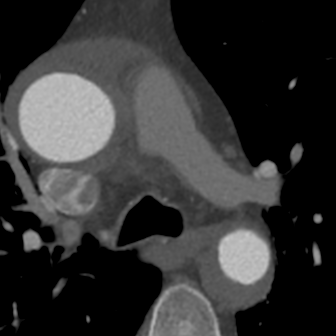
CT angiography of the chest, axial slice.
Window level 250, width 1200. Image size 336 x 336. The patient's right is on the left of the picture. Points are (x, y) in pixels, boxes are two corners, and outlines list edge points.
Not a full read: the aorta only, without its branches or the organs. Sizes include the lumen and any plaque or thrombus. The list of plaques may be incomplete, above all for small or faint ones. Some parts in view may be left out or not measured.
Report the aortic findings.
Descending aorta outline (236, 221) (246, 221) (263, 234) (272, 264) (272, 279) (266, 295) (247, 306) (221, 304) (208, 294) (202, 283) (202, 255) (210, 238) (220, 228): dissected, with a true and a false lumen. True lumen: outline (235, 230) (253, 232) (268, 247) (268, 266) (253, 283) (235, 281) (220, 268) (218, 245), on the left anterior side. False lumen: (224, 289), along the right posterior wall, about 60 HU.